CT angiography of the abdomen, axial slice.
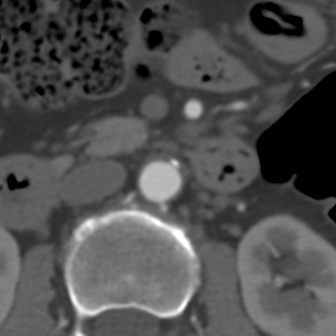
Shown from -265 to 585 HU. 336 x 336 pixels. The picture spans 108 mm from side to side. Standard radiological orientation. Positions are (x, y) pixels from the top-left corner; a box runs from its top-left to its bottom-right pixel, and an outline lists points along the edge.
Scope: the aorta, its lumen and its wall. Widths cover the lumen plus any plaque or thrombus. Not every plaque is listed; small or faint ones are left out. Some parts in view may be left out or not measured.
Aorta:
Abdominal aorta outline (152, 161) (175, 161) (179, 165) (179, 189) (164, 202) (147, 199) (139, 187) (141, 172): single lumen, without aneurysm or stenosis, about 14 mm across. Patent lumen: about 350 HU.
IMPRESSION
No aneurysm, dissection or stenosis here.